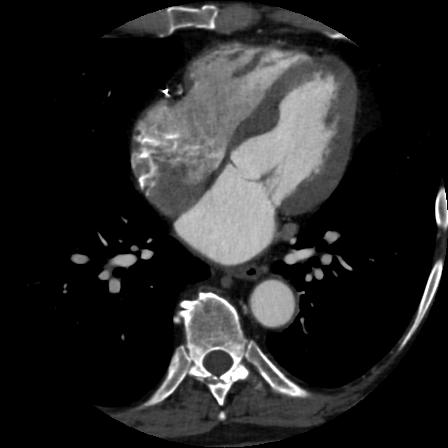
Axial CT image of the chest.
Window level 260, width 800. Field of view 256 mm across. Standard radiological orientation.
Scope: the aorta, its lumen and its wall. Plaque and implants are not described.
The image passes through the descending aorta.
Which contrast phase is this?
This is an arterial-phase CT angiogram. The aortic blood measures about 400 HU.